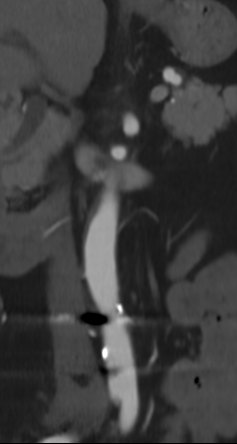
CT angiography of the abdomen, coronal view.
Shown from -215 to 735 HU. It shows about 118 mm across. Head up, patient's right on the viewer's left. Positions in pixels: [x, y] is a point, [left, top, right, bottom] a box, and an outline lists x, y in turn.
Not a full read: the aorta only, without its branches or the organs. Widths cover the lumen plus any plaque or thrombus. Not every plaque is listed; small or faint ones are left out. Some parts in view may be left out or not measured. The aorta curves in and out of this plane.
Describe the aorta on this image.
Abdominal aorta outline [107, 189, 117, 195, 117, 299, 130, 320, 126, 331, 135, 369, 135, 408, 123, 408, 110, 396, 108, 367, 100, 350, 103, 327, 111, 320, 94, 301, 84, 273, 87, 214, 96, 203, 93, 200]: not aneurysmal, dissected or narrowed, greatest width here about 16 mm. Non-calcified plaque or thrombus: [92, 212], about 50 HU. Calcified plaque: [104, 353]; [119, 307].